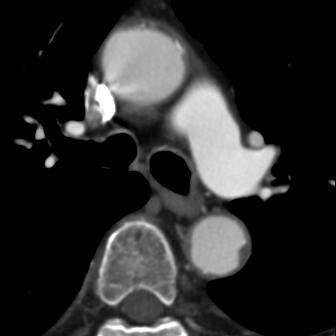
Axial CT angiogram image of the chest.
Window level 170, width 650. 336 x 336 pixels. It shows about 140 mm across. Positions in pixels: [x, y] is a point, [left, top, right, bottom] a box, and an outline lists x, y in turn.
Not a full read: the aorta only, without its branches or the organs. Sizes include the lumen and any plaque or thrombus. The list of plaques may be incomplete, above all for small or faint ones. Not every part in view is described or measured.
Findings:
Ascending aorta outline [132, 18, 151, 18, 171, 26, 179, 34, 187, 50, 187, 70, 180, 85, 171, 94, 156, 101, 121, 98, 112, 94, 104, 84, 101, 68, 104, 41, 118, 24]: slightly wide (borderline), with no dissection or stenosis, measuring 37 by 35 mm. Contrast-filled lumen: outline [135, 28, 149, 29, 166, 36, 174, 42, 181, 54, 184, 65, 182, 78, 164, 98, 154, 101, 121, 98, 120, 94, 134, 92, 136, 84, 119, 86, 118, 83, 112, 83, 107, 86, 104, 81, 103, 58, 106, 44, 115, 33], about 280 HU. Non-calcified wall material: outline [132, 18, 150, 18, 151, 26, 113, 32, 118, 24], on the anterior side; outline [156, 21, 171, 26, 173, 32, 167, 36, 154, 30], on the left anterior side; [184, 57], on the left side.
Descending thoracic aorta outline [211, 211, 224, 211, 235, 216, 245, 226, 250, 237, 250, 250, 245, 261, 235, 271, 224, 276, 206, 275, 186, 255, 185, 237, 188, 229, 199, 216]: not aneurysmal, dissected or narrowed, measuring 27 by 27 mm. Contrast-filled lumen: [216, 244]. Non-calcified wall material: [189, 234], on the right anterior side; [243, 252], on the left side.
IMPRESSION
Borderline calibre of the ascending aorta. Atherosclerosis, with non-calcified plaque or thrombus.